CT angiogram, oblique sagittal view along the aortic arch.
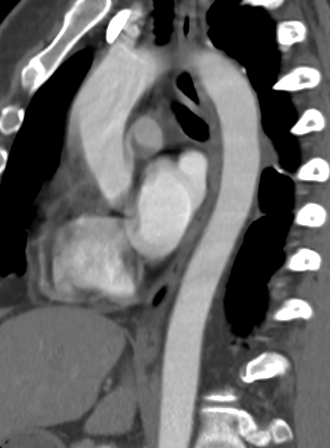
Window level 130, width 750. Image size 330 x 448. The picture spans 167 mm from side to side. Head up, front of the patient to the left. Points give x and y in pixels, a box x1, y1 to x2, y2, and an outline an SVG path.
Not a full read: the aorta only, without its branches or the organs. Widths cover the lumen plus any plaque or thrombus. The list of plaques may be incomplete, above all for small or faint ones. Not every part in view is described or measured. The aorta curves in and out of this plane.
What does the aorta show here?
Aorta from the ascending part to the arch: outline M122 36H135L130 44L133 51H156L148 54L165 60L155 64L163 69L160 77L145 83L121 128V153L132 155L130 185L100 186L83 151L82 123L73 114L90 74L108 55L110 44Z
- finding: no aneurysm, dissection or stenosis
- size: greatest width here about 25 mm
Aorta from the descending thoracic part to the diaphragm: outline M206 53L226 59L248 88L255 115L256 169L248 206L217 274L202 322L185 447H160L169 331L223 188L225 140L218 107L201 83L203 66L184 65L179 60Z
- finding: unremarkable
- size: greatest width here about 18 mm